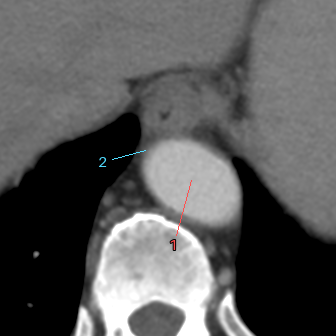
Axial CT angiogram image of the aorta.
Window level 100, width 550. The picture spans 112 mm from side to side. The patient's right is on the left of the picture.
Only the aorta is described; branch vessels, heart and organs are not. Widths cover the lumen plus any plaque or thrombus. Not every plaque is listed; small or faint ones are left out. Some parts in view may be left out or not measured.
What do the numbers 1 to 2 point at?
1. Lumen of the aorta.
2. Non-calcified plaque or thrombus in the aorta.
No aneurysm, dissection or stenosis here. Atherosclerosis, with non-calcified plaque or thrombus.